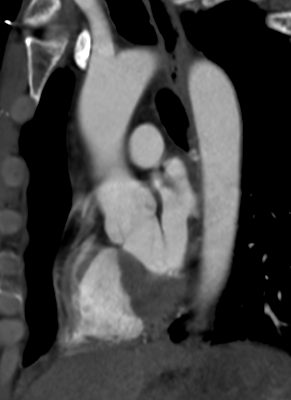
Oblique sagittal (candy-cane) CT angiography reformat of the thoracic aorta.
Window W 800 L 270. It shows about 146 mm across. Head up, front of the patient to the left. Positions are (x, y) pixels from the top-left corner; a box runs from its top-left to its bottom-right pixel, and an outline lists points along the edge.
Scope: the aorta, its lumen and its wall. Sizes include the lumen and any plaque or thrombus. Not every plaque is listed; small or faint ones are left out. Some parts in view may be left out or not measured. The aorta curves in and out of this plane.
FINDINGS
Aorta from the ascending part to the arch (79, 50)-(156, 184): not aneurysmal, dissected or narrowed, up to about 29 mm wide on this picture.
Descending aorta (189, 61)-(239, 296): unremarkable, greatest width here about 22 mm.
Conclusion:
No aneurysm, dissection or stenosis here.